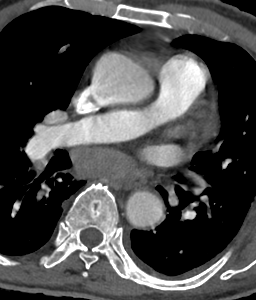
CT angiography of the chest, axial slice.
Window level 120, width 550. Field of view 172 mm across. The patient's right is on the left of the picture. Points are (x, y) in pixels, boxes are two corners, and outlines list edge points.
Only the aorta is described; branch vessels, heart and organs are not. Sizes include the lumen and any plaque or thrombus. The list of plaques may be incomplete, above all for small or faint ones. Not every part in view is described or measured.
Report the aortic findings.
Proximal ascending aorta (87, 53)-(152, 106): borderline calibre; not dissected or narrowed, about 35 mm wide, cut at a slant.
Descending thoracic aorta (126, 187)-(164, 226): single lumen, without aneurysm or stenosis, measuring 28 by 26 mm. Non-calcified wall material: (158, 195), along the left anterior wall.